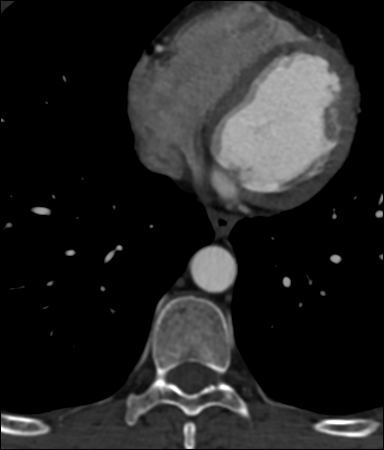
Axial CT angiography image of the chest.
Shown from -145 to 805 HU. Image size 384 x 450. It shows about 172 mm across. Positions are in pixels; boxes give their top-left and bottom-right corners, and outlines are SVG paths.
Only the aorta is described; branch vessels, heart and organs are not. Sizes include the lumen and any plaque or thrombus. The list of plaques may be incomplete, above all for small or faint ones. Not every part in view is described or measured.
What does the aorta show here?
Descending aorta x1=191 y1=246 x2=234 y2=291: not aneurysmal, dissected or narrowed, diameter about 20 mm. Contrast-filled lumen: about 470 HU.